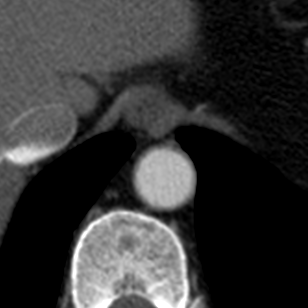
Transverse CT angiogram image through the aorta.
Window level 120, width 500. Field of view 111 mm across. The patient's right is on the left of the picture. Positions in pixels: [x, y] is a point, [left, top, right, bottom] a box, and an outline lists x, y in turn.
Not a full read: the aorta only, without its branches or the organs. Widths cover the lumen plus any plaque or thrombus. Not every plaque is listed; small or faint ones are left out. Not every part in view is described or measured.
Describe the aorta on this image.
Aorta [136, 149, 191, 205]: normal, measuring 21 by 20 mm.